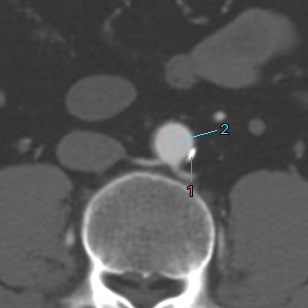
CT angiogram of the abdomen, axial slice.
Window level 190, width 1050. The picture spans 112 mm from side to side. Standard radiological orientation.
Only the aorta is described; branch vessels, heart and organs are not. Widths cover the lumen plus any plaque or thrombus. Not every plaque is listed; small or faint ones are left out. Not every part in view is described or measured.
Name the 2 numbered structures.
1. Wall calcification in the abdominal aorta.
2. Lumen of the abdominal aorta.
No aneurysm, dissection or stenosis here. Atherosclerosis, with aortic wall calcification.